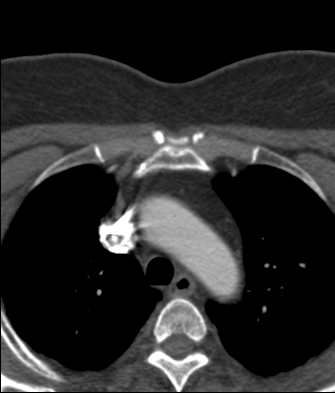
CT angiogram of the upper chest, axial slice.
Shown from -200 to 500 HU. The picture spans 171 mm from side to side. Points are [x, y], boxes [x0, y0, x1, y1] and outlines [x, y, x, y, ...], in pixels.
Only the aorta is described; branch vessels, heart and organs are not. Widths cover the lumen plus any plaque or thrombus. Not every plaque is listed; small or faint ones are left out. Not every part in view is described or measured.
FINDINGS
Aortic arch outline [155, 199, 170, 200, 178, 204, 192, 214, 224, 245, 235, 265, 236, 273, 233, 289, 228, 294, 216, 292, 176, 253, 156, 243, 148, 236, 147, 230, 141, 224, 141, 217, 143, 208]: not aneurysmal, dissected or narrowed, seen along its length, about 22 mm in width.
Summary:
No aneurysm, dissection or stenosis here.